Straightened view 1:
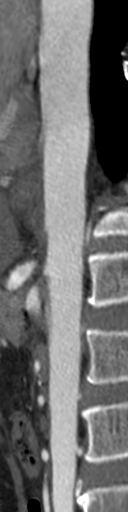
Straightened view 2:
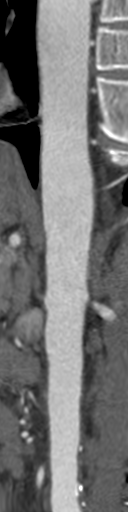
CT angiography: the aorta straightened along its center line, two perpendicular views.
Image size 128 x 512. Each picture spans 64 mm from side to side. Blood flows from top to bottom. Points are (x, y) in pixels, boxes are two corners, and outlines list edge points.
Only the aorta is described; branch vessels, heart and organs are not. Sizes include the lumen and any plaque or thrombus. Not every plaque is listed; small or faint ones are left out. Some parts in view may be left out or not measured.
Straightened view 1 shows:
Aorta from the descending thoracic part to the abdominal part (38, 0)-(92, 511): no aneurysm, dissection or stenosis, up to about 25 mm wide on this picture.
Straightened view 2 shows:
Aorta from the descending thoracic part to the abdominal part (37, 0)-(93, 511): single lumen, without aneurysm or stenosis, greatest width here about 26 mm. Wall calcification: (80, 488).
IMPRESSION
No aneurysm, dissection or stenosis here. Calcified plaque.